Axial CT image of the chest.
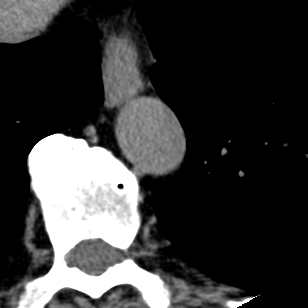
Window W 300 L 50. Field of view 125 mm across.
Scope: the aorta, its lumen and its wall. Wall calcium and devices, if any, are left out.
Aortic parts shown: descending aorta.
Non-contrast CT. Attenuation in the aorta is near 50 HU.